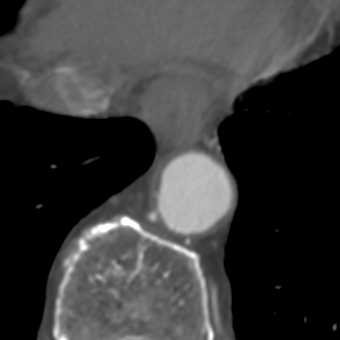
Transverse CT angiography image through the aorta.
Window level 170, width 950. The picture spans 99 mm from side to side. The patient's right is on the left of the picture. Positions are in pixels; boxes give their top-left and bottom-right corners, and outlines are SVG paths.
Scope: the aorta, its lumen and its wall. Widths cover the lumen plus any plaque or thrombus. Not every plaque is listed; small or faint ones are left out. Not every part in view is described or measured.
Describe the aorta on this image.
Aorta outline M183 154L214 158L233 184L228 214L209 231H177L158 214L153 203L158 172L172 158Z: no aneurysm, dissection or stenosis, diameter about 23 mm. Contrast-filled lumen: near 380 HU. Non-calcified wall material: (x=157, y=189), on the right side, near 110 HU.